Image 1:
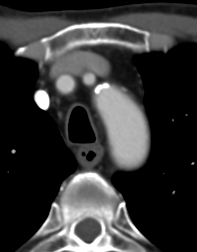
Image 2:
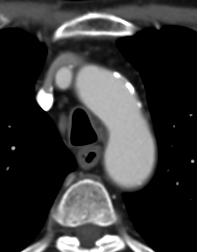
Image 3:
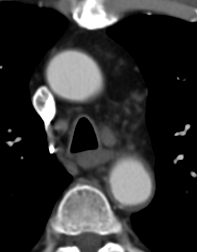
CT angiography of the aorta, axial stack going downward.
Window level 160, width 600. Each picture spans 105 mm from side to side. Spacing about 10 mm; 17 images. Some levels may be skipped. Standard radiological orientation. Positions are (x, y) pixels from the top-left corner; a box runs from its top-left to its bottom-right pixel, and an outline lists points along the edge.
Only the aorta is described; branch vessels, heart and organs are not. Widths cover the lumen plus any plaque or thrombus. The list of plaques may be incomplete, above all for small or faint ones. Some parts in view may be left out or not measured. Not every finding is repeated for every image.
Image 1. Aortic arch outline (108, 80) (114, 80) (121, 84) (137, 99) (147, 115) (151, 128) (151, 157) (147, 164) (134, 175) (119, 173) (109, 162) (103, 127) (89, 102) (89, 90): no aneurysm, dissection or stenosis, seen along its length, about 24 mm in width.
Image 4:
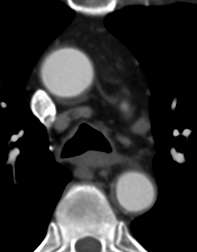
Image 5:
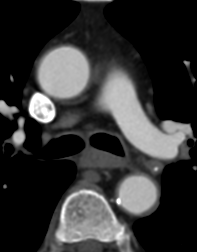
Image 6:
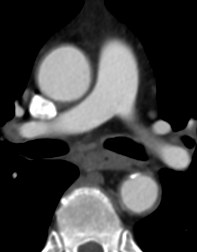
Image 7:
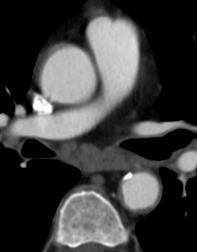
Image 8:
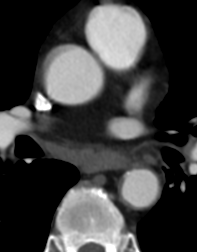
Image 7. Ascending aorta outline (66, 44) (79, 45) (87, 50) (98, 71) (96, 92) (86, 102) (76, 106) (59, 106) (44, 101) (38, 86) (39, 69) (45, 56) (51, 50): no aneurysm, dissection or stenosis, diameter about 34 mm. Descending thoracic aorta outline (137, 169) (147, 169) (158, 177) (161, 183) (161, 194) (153, 207) (144, 211) (132, 212) (128, 211) (122, 204) (119, 185) (127, 173): not aneurysmal, dissected or narrowed, diameter about 23 mm. Calcified plaque: (126, 175), on the right anterior side.
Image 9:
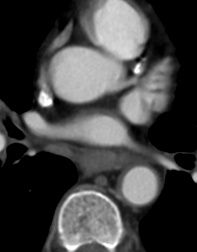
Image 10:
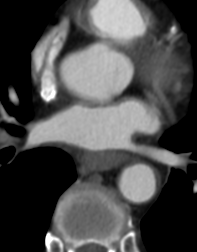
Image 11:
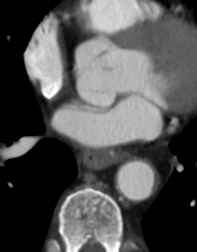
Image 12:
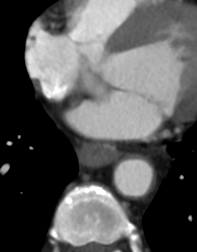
Image 12. Descending thoracic aorta outline (130, 155) (146, 158) (154, 168) (152, 187) (142, 198) (123, 197) (113, 186) (112, 170) (114, 164) (120, 158): no aneurysm, dissection or stenosis, 24 x 23 mm.
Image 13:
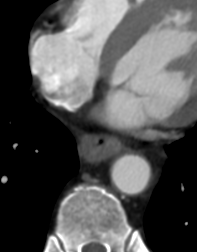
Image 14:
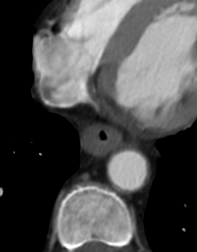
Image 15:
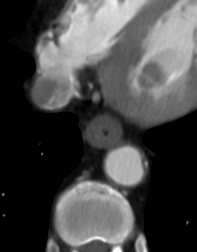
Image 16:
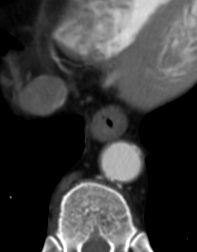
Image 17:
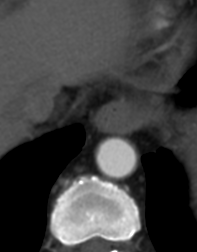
Image 17. Aorta outline (108, 135) (119, 135) (136, 148) (138, 153) (137, 168) (129, 177) (112, 180) (99, 172) (94, 162) (94, 151) (97, 144): not aneurysmal, dissected or narrowed, 25 x 24 mm.
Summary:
No aneurysm, dissection or stenosis on these images. Atherosclerosis, with aortic wall calcification.